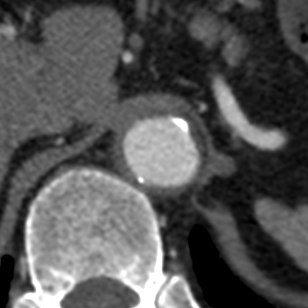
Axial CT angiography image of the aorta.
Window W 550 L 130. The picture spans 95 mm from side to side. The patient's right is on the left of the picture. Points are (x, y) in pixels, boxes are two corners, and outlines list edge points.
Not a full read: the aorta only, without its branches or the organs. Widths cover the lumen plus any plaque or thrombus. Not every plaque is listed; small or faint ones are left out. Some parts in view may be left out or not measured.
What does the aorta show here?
Aorta: outline (154, 111) (180, 115) (194, 133) (196, 169) (187, 181) (176, 185) (141, 183) (128, 164) (125, 135) (147, 113)
- finding: not aneurysmal, dissected or narrowed
- size: measuring 24 by 22 mm
- calcified plaque: (182, 124), on the left anterior side